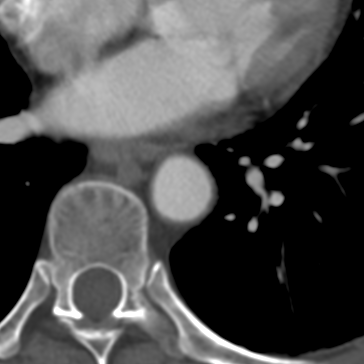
Transverse CT angiography image through the chest.
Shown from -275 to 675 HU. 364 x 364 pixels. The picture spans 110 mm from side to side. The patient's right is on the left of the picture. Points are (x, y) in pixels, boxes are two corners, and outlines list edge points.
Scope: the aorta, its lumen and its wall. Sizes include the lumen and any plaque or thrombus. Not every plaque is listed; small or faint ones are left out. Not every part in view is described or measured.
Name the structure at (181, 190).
Contrast-filled lumen of the descending thoracic aorta.
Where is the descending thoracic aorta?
Outline (173, 158) (189, 160) (207, 182) (207, 199) (194, 216) (169, 216) (155, 202) (158, 173).
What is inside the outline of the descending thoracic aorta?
Contrast-filled lumen: near 380 HU.
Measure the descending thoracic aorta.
Measuring 18 by 16 mm.
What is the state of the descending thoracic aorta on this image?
No aneurysm, dissection or stenosis.